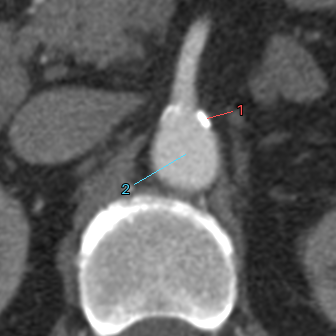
Axial CT angiography image of the aorta.
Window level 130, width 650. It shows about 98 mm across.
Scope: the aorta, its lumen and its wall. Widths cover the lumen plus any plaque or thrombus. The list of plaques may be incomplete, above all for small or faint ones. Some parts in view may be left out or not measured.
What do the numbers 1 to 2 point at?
1. Calcified plaque in the aorta.
2. Contrast-filled lumen of the aorta.
No aneurysm, dissection or stenosis here. Atherosclerosis, with calcified plaque.